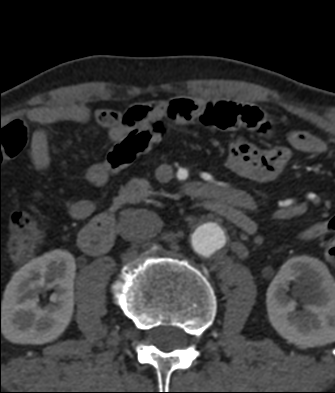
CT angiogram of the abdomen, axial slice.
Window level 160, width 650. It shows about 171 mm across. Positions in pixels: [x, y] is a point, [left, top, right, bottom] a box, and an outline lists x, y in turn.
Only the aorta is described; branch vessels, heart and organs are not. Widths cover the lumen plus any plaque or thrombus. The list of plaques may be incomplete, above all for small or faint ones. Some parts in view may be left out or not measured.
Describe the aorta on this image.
Abdominal aorta outline [204, 221, 217, 223, 227, 233, 227, 249, 219, 257, 203, 257, 191, 246, 191, 231]: single lumen, without aneurysm or stenosis, diameter about 20 mm. Patent lumen: outline [209, 222, 217, 223, 220, 226, 226, 236, 226, 241, 206, 257, 193, 248, 191, 235, 199, 225], near 280 HU. Non-calcified wall material: [219, 253], along the left posterior wall, about 40 HU.